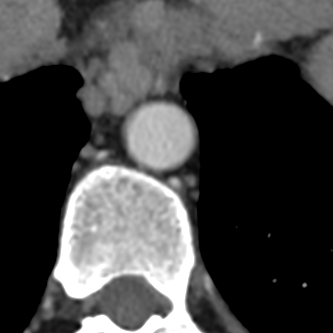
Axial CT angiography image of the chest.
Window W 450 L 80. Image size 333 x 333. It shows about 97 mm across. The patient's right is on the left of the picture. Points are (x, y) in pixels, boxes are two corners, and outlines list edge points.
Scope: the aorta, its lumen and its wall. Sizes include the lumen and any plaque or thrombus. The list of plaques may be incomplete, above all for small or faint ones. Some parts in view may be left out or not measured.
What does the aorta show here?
Descending thoracic aorta (129, 106)-(190, 167): not aneurysmal, dissected or narrowed, measuring 18 by 18 mm. Lumen: near 180 HU.